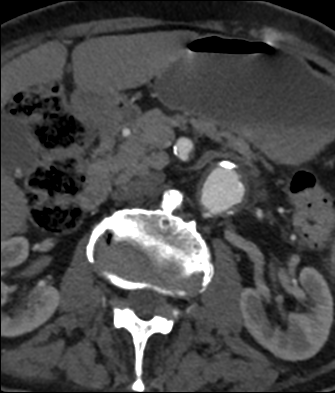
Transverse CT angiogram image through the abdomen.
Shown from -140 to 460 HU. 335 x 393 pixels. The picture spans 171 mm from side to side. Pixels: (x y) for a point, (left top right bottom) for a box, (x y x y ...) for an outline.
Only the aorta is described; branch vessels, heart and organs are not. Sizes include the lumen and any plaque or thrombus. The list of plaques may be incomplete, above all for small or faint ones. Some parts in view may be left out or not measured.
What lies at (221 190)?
Patent lumen of the abdominal aorta.
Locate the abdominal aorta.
Outline (223 161 231 161 235 165 236 177 244 191 241 206 233 214 227 216 212 214 202 201 204 184 214 170 214 166).
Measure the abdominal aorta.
Short axis about 21 mm (oblique cut).
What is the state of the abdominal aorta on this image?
Not aneurysmal, dissected or narrowed.
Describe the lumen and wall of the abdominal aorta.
Patent lumen: (221 190). Non-calcified wall material: (235 207), on the left posterior side. Wall calcification: (226 164), on the anterior side.